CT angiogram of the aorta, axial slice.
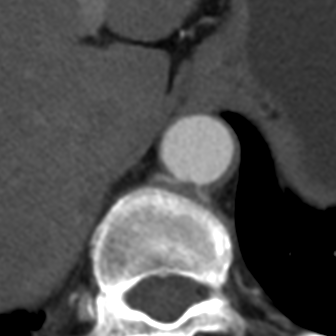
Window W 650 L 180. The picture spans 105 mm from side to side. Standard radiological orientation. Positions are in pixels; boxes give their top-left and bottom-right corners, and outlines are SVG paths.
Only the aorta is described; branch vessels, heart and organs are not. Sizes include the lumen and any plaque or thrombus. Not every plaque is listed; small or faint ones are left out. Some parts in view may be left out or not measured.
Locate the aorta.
x1=160 y1=113 x2=237 y2=188.
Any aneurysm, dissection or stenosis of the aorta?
Not aneurysmal, dissected or narrowed.
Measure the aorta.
25 x 24 mm.
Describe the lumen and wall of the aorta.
Contrast-filled lumen: outline M190 116H207L219 122L232 141V155L226 168L213 181L200 185L176 177L162 159L165 133L178 120Z, about 290 HU.